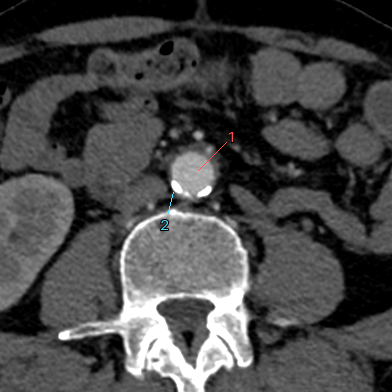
CT angiogram of the abdomen, axial slice.
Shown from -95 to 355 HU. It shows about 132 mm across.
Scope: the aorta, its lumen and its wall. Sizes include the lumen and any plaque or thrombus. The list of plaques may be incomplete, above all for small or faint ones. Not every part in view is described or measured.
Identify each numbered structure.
1. Lumen of the abdominal aorta.
2. Wall calcification in the abdominal aorta.
No aneurysm, dissection or stenosis here. Atherosclerosis, with calcified plaque.